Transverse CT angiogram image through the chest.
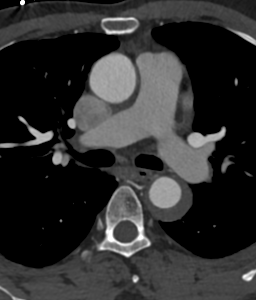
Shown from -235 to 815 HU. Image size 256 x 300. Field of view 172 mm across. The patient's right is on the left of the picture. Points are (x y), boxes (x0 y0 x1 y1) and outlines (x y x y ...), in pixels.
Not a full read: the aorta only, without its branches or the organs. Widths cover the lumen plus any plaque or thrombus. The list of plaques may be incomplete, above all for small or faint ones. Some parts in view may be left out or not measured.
Aorta:
Ascending aorta outline (112 53 121 54 130 60 134 67 135 85 133 91 126 99 120 102 103 102 91 89 90 74 94 65 100 59): single lumen, without aneurysm or stenosis, measuring 34 by 31 mm.
Descending thoracic aorta outline (164 173 170 173 180 177 188 186 190 193 190 199 186 209 177 217 170 219 164 219 154 215 146 206 144 199 144 193 148 183 157 175): non-enhancing thickening of the wall, 31 x 31 mm. Contrast-filled lumen: (165 192), taking 45% of the vessel's area. Wall thickening: (176 210), around most of the circumference, about 50 HU.
Conclusion:
Non-enhancing wall thickening of the descending thoracic aorta.